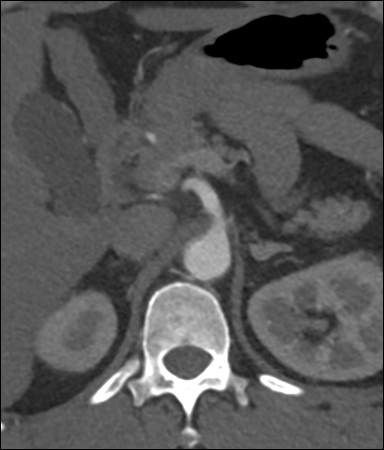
Transverse CT angiogram image through the aorta.
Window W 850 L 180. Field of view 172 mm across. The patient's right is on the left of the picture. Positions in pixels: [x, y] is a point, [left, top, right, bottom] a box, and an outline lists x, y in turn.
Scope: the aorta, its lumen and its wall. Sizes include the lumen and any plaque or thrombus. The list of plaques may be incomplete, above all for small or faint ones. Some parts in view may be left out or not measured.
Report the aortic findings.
Aorta: [185, 227, 228, 279]
- finding: single lumen, without aneurysm or stenosis
- size: about 19 mm wide, cut at a slant